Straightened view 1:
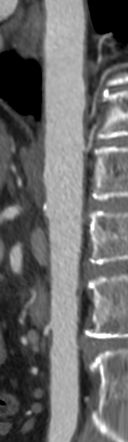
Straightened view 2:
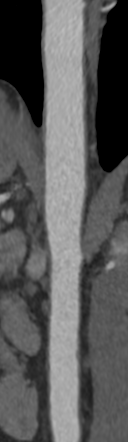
CT angiography: the aorta straightened along its center line, two perpendicular views.
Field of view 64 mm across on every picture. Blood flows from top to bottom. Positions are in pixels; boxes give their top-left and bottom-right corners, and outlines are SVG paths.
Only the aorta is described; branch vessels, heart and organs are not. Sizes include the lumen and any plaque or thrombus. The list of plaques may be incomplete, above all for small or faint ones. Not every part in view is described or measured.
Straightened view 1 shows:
Aorta from the descending thoracic part to the abdominal part x1=42 y1=0 x2=84 y2=441: no aneurysm, dissection or stenosis, up to about 18 mm wide on this picture.
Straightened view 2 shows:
Aorta from the descending thoracic part to the abdominal part x1=45 y1=0 x2=84 y2=441: single lumen, without aneurysm or stenosis, up to about 18 mm wide on this picture.
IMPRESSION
No aneurysm, dissection or stenosis here.